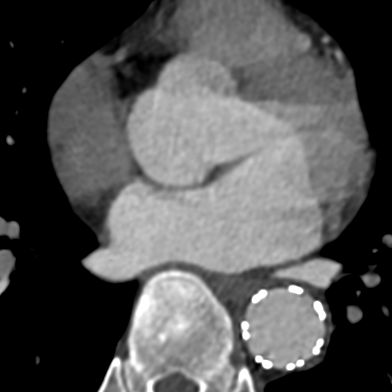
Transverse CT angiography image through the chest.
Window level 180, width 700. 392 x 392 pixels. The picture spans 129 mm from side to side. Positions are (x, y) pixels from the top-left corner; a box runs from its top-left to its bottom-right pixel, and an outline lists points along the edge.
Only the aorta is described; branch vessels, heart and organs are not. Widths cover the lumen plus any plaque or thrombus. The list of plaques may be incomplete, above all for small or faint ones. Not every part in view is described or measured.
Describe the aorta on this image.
Proximal ascending aorta (131, 86)-(244, 193): slightly wide (borderline), with no dissection or stenosis, about 37 mm across.
Descending aorta (249, 289)-(319, 363): no aneurysm, dissection or stenosis, about 24 mm across. Lumen: about 270 HU. A stent is in place; its struts show as bright spots around the lumen.